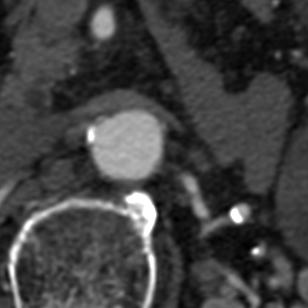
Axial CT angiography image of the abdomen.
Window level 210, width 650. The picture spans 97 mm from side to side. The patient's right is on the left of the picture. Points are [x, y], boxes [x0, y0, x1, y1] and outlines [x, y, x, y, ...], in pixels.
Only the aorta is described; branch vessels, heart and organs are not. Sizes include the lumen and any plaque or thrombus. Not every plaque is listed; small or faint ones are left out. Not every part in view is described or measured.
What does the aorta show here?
Abdominal aorta: [89, 110, 162, 179]
- finding: no aneurysm, dissection or stenosis
- size: about 23 mm across